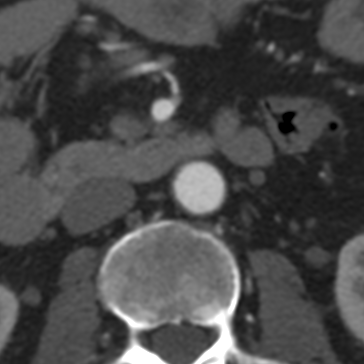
Transverse CT angiogram image through the abdomen.
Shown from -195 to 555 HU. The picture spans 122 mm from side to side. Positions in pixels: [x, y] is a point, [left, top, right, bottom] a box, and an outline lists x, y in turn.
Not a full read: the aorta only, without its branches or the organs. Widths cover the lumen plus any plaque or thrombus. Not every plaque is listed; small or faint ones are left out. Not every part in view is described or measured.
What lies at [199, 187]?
Contrast-filled lumen of the abdominal aorta.
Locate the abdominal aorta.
[176, 164, 221, 209].
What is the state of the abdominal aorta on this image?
Not aneurysmal, dissected or narrowed.
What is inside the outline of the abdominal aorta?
Contrast-filled lumen: near 350 HU.
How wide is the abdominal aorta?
16 x 15 mm.